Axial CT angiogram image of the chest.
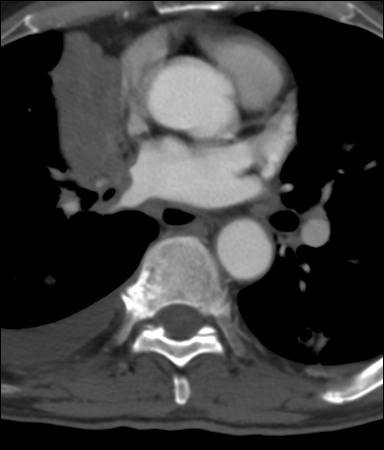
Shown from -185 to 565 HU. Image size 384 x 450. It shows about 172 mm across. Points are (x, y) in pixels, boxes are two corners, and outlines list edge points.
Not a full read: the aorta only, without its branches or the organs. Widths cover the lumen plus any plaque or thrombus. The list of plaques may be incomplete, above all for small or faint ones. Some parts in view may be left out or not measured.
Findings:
Proximal ascending aorta (149, 60)-(233, 135): single lumen, without aneurysm or stenosis, short axis about 32 mm (oblique cut).
Descending thoracic aorta (219, 221)-(269, 276): not aneurysmal, dissected or narrowed, 26 x 23 mm. Patent lumen: about 320 HU.
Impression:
No aneurysm, dissection or stenosis here.